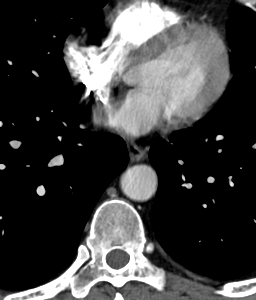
Axial CT angiogram image of the chest.
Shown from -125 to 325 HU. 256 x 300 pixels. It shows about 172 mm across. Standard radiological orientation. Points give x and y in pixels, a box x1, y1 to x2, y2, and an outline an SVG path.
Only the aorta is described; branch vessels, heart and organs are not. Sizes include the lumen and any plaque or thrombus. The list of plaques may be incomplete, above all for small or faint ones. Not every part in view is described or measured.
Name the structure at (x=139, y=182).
Contrast-filled lumen of the descending aorta.
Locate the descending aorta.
x1=122 y1=166 x2=155 y2=199.
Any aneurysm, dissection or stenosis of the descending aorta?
Not aneurysmal, dissected or narrowed.
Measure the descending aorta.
Diameter about 23 mm.
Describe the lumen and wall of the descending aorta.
Contrast-filled lumen: near 190 HU.